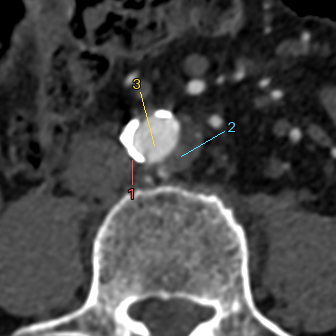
CT angiography of the abdomen, axial slice.
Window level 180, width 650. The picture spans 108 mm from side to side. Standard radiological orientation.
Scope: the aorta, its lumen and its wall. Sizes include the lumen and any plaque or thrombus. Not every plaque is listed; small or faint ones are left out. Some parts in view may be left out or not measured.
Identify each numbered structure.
1. Wall calcification in the abdominal aorta.
2. Non-calcified wall material in the abdominal aorta.
3. Patent lumen of the abdominal aorta.
Stenosis of the abdominal aorta. Aortic wall calcification.